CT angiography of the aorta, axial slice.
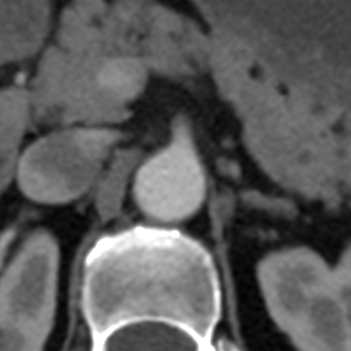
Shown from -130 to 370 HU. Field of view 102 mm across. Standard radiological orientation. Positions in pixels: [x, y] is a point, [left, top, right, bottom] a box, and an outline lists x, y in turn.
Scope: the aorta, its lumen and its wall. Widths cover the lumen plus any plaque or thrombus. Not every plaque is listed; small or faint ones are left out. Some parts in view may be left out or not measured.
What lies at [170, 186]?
Contrast-filled lumen of the aorta.
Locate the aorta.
[136, 149, 204, 221].
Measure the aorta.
22 x 20 mm.
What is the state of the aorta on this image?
No aneurysm, dissection or stenosis.
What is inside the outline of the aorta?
Contrast-filled lumen: about 210 HU.